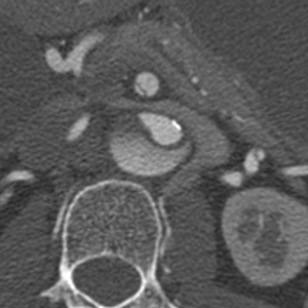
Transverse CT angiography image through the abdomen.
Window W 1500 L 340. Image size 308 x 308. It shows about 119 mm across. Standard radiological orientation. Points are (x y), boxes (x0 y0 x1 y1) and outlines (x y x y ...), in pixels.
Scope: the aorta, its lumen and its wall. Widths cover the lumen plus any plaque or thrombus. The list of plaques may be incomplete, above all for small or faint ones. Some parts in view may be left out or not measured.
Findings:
Abdominal aorta (110 114 187 175): dissection, short axis about 23 mm (oblique cut). True lumen: (152 122), on the left anterior side, near 580 HU. False lumen: (133 153), along the right posterior wall, near 430 HU. Calcified plaque: (177 126), along the left anterior wall.
Summary:
Dissection of the abdominal aorta. Calcified plaque.